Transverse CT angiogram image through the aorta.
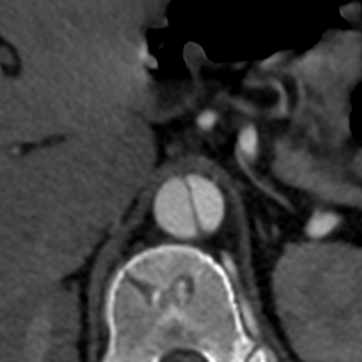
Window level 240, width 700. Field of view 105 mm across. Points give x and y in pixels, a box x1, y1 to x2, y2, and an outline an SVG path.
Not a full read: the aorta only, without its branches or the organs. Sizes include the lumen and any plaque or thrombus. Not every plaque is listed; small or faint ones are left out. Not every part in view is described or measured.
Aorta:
Aorta outline M186 177L211 182L221 195L223 213L214 229L178 236L157 220L155 201L169 180Z: dissected, with a true and a false lumen, 20 x 17 mm. True lumen: outline M188 177L211 182L221 195L223 213L214 229L201 227L188 193L192 189Z, along the left wall. False lumen: outline M169 180L184 183L193 203L195 234L178 236L157 220V194Z, along the right wall, near 310 HU.
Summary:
Dissection of the aorta.